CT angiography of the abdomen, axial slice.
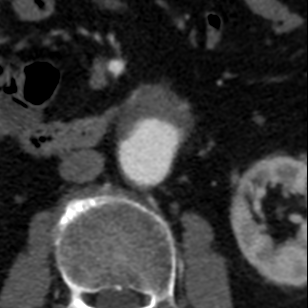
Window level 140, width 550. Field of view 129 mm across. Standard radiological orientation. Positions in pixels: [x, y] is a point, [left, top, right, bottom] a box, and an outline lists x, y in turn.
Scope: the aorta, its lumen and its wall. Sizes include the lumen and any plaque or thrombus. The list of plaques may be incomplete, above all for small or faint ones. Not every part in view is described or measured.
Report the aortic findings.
Abdominal aorta [118, 87, 189, 185]: aneurysmal, short axis about 30 mm (oblique cut). Patent lumen: outline [146, 119, 165, 122, 177, 133, 177, 143, 168, 168, 155, 183, 138, 183, 130, 178, 122, 167, 119, 152, 121, 144], along the posterior wall, about 270 HU. Non-calcified plaque or thrombus: [154, 104], along the anterior wall.